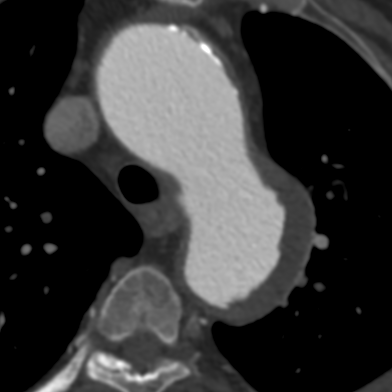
Axial CT angiogram image of the upper chest.
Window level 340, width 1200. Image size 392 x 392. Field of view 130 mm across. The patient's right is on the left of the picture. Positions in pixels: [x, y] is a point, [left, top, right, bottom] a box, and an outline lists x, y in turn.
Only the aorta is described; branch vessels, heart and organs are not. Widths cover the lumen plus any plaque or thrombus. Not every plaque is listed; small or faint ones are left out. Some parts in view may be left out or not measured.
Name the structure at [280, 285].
Non-calcified wall material in the aortic arch.
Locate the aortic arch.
Outline [137, 22, 187, 27, 231, 61, 249, 153, 281, 167, 304, 194, 308, 208, 304, 277, 298, 291, 272, 313, 218, 315, 186, 291, 178, 269, 178, 252, 188, 229, 178, 202, 180, 186, 170, 174, 130, 152, 102, 114, 95, 68, 110, 39].
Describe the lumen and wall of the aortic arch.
Patent lumen: about 560 HU. Non-calcified wall material: [230, 70]; [280, 285]. Calcified plaque: [205, 48].
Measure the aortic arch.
Seen along its length, about 45 mm in width.
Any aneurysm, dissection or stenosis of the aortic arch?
Aneurysm.